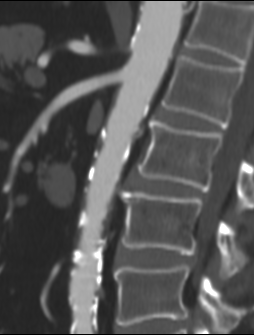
CT angiography of the abdomen, sagittal view.
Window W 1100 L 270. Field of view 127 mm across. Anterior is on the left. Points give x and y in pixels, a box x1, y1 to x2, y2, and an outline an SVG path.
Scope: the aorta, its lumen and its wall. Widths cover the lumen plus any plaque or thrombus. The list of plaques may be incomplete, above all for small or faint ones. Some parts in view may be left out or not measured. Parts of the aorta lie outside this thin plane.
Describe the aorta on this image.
Aorta from the diaphragm to the abdominal part outline M140 1H186V9L173 56L151 99L149 111L138 125V134L114 188L103 235L98 329L94 333H71L69 273L78 238L77 221L83 204V188L100 130L115 104L120 71L130 58L128 46L139 19Z: no aneurysm, dissection or stenosis, up to about 22 mm wide on this picture. Wall calcification: (x=77, y=254); (x=82, y=221); (x=91, y=173); (x=94, y=307); (x=98, y=255); (x=138, y=28).